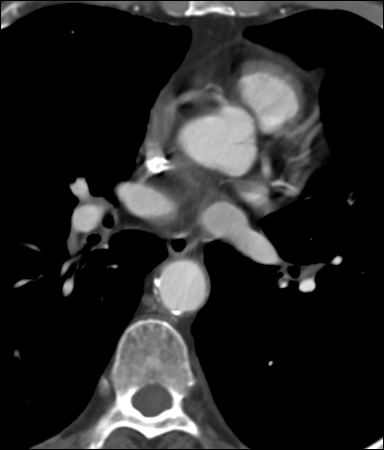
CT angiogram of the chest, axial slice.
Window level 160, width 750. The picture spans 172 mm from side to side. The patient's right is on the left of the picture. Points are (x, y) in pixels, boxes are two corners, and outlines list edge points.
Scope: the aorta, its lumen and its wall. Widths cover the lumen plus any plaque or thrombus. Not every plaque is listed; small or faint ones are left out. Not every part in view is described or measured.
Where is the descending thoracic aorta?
Outline (176, 258) (195, 261) (203, 269) (206, 279) (206, 296) (203, 303) (184, 315) (171, 314) (153, 293) (153, 281) (161, 273) (161, 267).
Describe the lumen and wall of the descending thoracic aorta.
Patent lumen: about 360 HU. Calcified plaque: (157, 282), along the right wall; (176, 312), along the posterior wall.
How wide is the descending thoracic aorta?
Measuring 26 by 24 mm.
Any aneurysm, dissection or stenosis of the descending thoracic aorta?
Single lumen, without aneurysm or stenosis.